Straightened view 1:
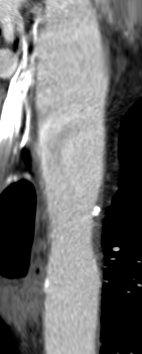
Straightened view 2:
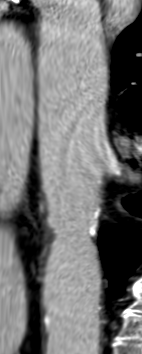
CT angiogram: the aorta straightened along its center line, two perpendicular views.
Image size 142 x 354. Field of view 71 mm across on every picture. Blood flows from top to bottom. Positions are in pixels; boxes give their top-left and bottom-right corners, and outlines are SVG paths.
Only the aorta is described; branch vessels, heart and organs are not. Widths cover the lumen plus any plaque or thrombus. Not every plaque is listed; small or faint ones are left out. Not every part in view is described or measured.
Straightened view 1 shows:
[{"segment": "aorta from the ascending part to the descending thoracic part", "location": "x1=35 y1=0 x2=108 y2=353", "finding": "borderline calibre in the ascending part; not dissected or narrowed", "size": "greatest width here about 35 mm", "calcified plaque": "(x=42, y=133); (x=47, y=283); (x=97, y=209)"}]
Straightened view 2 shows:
[{"segment": "aorta from the ascending part to the descending thoracic part", "location": "x1=33 y1=0 x2=121 y2=353", "finding": "no aneurysm, dissection or stenosis", "size": "up to about 34 mm wide on this picture", "non-calcified plaque or thrombus": "(x=43, y=262); (x=43, y=311)", "calcified plaque": "(x=47, y=320); (x=92, y=231)"}]
IMPRESSION
Borderline calibre of the ascending aorta. Atherosclerosis, with calcified plaque and non-calcified plaque or thrombus.